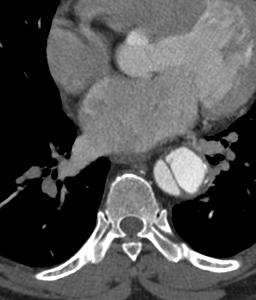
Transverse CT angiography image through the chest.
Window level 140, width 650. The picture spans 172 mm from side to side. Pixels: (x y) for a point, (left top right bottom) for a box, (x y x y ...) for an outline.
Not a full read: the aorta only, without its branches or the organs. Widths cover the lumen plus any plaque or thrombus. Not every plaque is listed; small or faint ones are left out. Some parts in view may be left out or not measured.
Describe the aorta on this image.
Descending aorta outline (179 147 187 147 199 155 204 161 206 172 211 177 211 182 209 184 201 185 194 193 183 192 179 195 170 194 158 185 154 177 154 166 156 162): dissection, 37 x 32 mm. True lumen: outline (160 159 181 185 178 187 180 189 179 195 170 194 164 191 156 182 154 177 154 166), on the right posterior side. False lumen: outline (179 147 187 147 200 156 204 162 206 171 204 182 194 193 186 192 171 171 170 165 165 162 165 156), along the left anterior wall, near 370 HU.